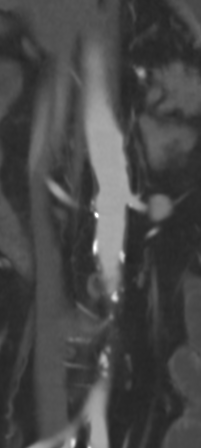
CT angiogram of the abdomen, coronal view.
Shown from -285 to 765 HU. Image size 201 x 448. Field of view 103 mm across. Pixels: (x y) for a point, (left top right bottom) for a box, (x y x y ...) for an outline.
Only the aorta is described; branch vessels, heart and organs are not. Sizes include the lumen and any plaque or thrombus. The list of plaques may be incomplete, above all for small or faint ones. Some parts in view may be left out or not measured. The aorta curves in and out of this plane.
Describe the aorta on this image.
Aorta from the diaphragm to the abdominal part: outline (89 57 99 61 105 101 122 137 131 194 124 211 124 257 117 264 116 283 121 287 116 301 109 297 104 271 98 269 100 257 93 253 97 219 90 206 97 197 93 195 97 176 85 130)
- finding: single lumen, without aneurysm or stenosis
- size: greatest width here about 18 mm
- non-calcified wall material: (96 187)
- calcified plaque: (95 247); (96 215); (114 297); (121 254)